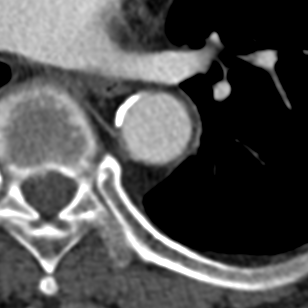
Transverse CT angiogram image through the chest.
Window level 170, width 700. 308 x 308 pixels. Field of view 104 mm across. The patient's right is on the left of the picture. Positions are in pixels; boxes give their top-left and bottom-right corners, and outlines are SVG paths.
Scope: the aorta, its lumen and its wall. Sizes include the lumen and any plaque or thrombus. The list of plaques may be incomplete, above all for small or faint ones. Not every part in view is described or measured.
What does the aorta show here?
Descending thoracic aorta: x1=113 y1=83 x2=201 y2=170
- finding: no aneurysm, dissection or stenosis
- size: diameter about 30 mm
- lumen: outline M143 93L173 96L184 107L189 120V137L182 150L163 163L134 159L121 134L127 111Z
- non-calcified plaque or thrombus: (x=124, y=152), on the right posterior side; (x=195, y=121), along the left wall
- calcified plaque: (x=120, y=113), on the right anterior side